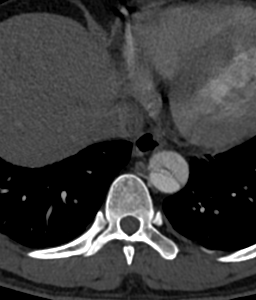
CT angiography of the chest, axial slice.
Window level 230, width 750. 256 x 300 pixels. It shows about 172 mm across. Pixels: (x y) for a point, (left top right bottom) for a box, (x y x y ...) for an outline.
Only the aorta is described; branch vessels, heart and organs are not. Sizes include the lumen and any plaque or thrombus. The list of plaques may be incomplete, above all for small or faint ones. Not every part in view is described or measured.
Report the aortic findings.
Descending aorta (150 152 187 192): dissection, measuring 27 by 26 mm. True lumen: (163 180), on the right posterior side, near 310 HU. False lumen: outline (163 152 175 153 184 160 187 166 187 177 183 182 178 180 175 174 163 164 154 168 150 167 150 161 158 153), on the left anterior side, about 250 HU.